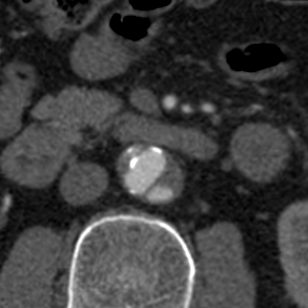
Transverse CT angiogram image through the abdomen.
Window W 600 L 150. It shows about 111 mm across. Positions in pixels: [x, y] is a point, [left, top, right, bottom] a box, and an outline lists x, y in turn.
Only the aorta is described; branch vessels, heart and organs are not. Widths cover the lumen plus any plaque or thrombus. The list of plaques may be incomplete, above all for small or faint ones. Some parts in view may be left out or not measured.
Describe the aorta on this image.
Abdominal aorta outline [130, 146, 161, 146, 176, 161, 181, 170, 181, 186, 171, 199, 149, 202, 132, 195, 123, 185, 119, 178, 119, 163]: dissected, with a true and a false lumen, measuring 24 by 20 mm. True lumen: outline [149, 148, 164, 159, 163, 170, 139, 193, 127, 186, 125, 176, 138, 167]. False lumen: outline [156, 187, 168, 189, 170, 197, 150, 199, 148, 194], on the left posterior side, near 220 HU. Non-calcified wall material: [123, 168], on the right side; outline [167, 156, 174, 159, 181, 170, 181, 185, 176, 193, 153, 184, 164, 170], along the left wall. Calcified plaque: [133, 162], on the right anterior side; [157, 150], along the anterior wall.